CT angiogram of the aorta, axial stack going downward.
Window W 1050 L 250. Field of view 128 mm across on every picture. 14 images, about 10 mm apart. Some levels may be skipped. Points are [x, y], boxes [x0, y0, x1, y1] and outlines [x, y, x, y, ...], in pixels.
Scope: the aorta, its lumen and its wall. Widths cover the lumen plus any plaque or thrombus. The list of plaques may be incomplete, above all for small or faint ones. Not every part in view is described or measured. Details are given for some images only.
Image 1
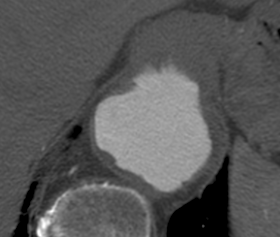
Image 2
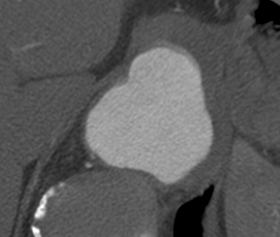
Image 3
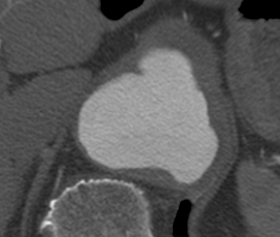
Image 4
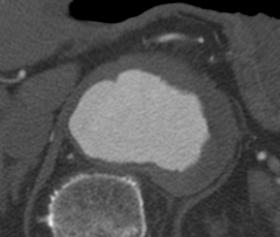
Image 2. Aorta outline [149, 46, 177, 47, 205, 62, 220, 81, 227, 103, 226, 131, 215, 154, 201, 168, 174, 182, 146, 179, 118, 165, 109, 164, 102, 158, 93, 157, 87, 140, 89, 113, 96, 105, 97, 92, 106, 74, 124, 56]: aneurysmal, about 63 mm across. Patent lumen: [168, 120]. Non-calcified wall material: [119, 74], on the right anterior side; [215, 100], along the left wall.
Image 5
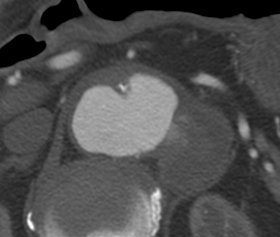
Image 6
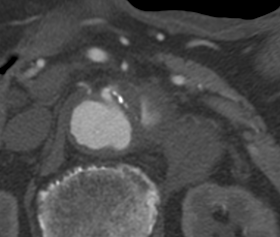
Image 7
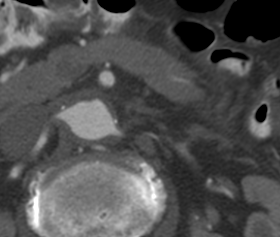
Image 5. Aorta outline [115, 68, 159, 72, 173, 80, 192, 105, 214, 112, 223, 121, 229, 133, 230, 154, 214, 179, 185, 185, 170, 179, 149, 155, 102, 157, 86, 151, 75, 140, 69, 127, 69, 105, 75, 90, 87, 78]: aneurysmal, seen along its length, about 40 mm in width. Patent lumen: [139, 116]. Non-calcified wall material: [203, 152].
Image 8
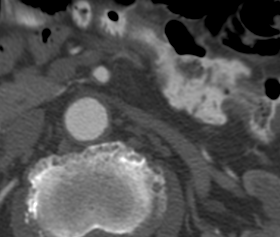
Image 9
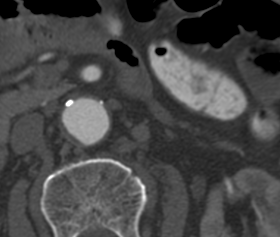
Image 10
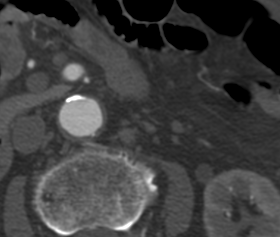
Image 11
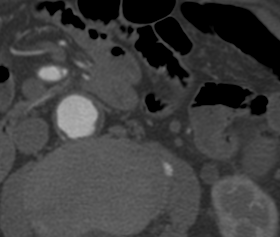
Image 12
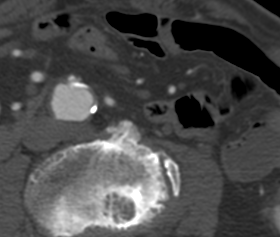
Image 12. Abdominal aorta outline [68, 80, 77, 80, 92, 96, 95, 105, 95, 111, 81, 120, 59, 118, 52, 107, 56, 87]: single lumen, without aneurysm or stenosis, measuring 20 by 18 mm. Calcified plaque: [77, 84], on the anterior side; [93, 109], along the left posterior wall.
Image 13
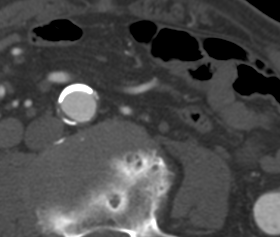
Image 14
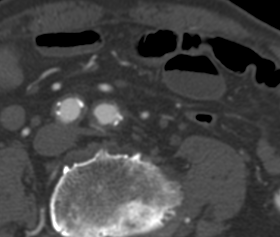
Image 14. Right iliac artery outline [73, 97, 78, 97, 82, 101, 82, 108, 76, 117, 62, 120, 59, 117, 59, 104]: single lumen, without aneurysm or stenosis, about 9 mm wide, cut at a slant. Patent lumen: [69, 110]. Calcified plaque: [80, 104], along the left anterior wall. Left iliac artery outline [100, 105, 113, 105, 117, 117, 111, 121, 100, 121, 96, 117, 96, 109]: no aneurysm, dissection or stenosis, about 8 mm wide, cut at a slant.
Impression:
Aneurysm of the aorta, seen from images 1 to 6, widest on image 3 (short axis about 62 mm). Calcified and non-calcified wall material.